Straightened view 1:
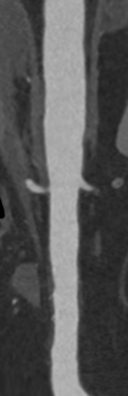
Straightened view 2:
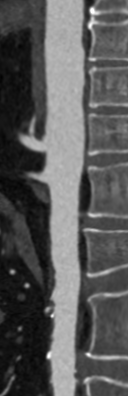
CT angiogram: the aorta straightened along its center line, two perpendicular views.
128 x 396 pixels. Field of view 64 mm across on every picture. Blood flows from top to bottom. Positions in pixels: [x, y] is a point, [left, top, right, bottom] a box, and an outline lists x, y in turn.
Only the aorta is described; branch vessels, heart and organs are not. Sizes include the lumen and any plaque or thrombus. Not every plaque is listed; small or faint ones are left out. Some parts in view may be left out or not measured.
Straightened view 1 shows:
Aorta from the diaphragm to the abdominal part [43, 0, 86, 395]: no aneurysm, dissection or stenosis, up to about 21 mm wide on this picture. Non-calcified plaque or thrombus: outline [49, 268, 52, 270, 55, 286, 52, 294, 49, 293, 47, 285]; [79, 297].
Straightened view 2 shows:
Aorta from the diaphragm to the abdominal part [41, 0, 87, 395]: no aneurysm, dissection or stenosis, greatest width here about 20 mm. Non-calcified plaque or thrombus: [52, 282]. Wall calcification: [49, 355]; [52, 315].
Impression:
No aneurysm, dissection or stenosis here. Atherosclerosis, with calcified plaque and non-calcified plaque or thrombus.